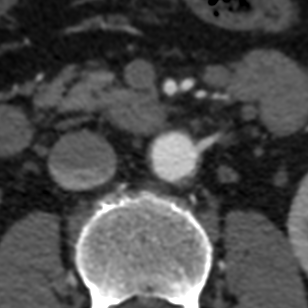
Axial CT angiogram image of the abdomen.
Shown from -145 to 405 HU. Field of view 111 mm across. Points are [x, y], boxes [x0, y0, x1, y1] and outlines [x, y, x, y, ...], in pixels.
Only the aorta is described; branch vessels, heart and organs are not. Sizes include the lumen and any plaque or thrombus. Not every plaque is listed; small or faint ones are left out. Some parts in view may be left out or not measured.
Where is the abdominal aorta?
Outline [172, 132, 183, 132, 198, 149, 198, 172, 183, 180, 166, 180, 153, 165, 153, 145, 161, 136].
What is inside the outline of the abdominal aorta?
Contrast-filled lumen: near 270 HU.
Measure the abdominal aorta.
Measuring 18 by 17 mm.
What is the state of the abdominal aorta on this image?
Not aneurysmal, dissected or narrowed.